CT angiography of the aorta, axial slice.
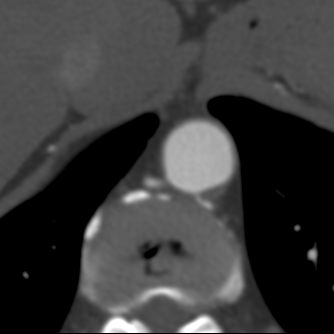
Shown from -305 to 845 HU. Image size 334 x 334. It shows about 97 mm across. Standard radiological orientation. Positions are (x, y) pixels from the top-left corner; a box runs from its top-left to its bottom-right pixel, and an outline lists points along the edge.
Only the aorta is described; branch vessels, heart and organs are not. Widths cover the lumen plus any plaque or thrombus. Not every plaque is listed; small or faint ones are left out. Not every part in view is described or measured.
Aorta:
Aorta (163, 120)-(233, 195): no aneurysm, dissection or stenosis, diameter about 21 mm.
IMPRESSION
No aneurysm, dissection or stenosis here.